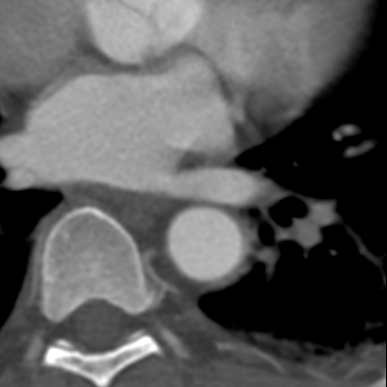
Axial CT angiogram image of the chest.
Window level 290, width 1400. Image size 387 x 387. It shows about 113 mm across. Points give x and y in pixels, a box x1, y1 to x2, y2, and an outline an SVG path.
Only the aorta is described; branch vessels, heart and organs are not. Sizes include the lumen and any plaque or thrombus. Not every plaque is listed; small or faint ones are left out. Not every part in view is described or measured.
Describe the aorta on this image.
Descending thoracic aorta x1=167 y1=207 x2=246 y2=282: normal, 24 x 21 mm.